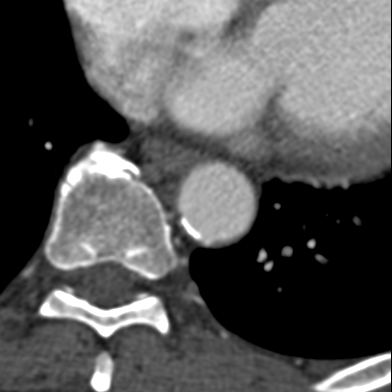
CT angiography of the chest, axial slice.
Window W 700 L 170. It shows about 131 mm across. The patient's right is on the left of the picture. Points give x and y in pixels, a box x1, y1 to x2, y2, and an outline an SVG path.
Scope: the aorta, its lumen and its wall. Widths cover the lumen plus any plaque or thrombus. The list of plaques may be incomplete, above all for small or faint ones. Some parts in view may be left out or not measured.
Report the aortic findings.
Descending thoracic aorta x1=178 y1=164 x2=253 y2=245: single lumen, without aneurysm or stenosis, measuring 27 by 25 mm. Wall calcification: (x=191, y=231), along the right posterior wall.